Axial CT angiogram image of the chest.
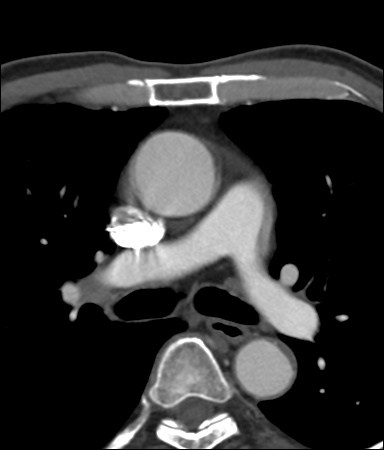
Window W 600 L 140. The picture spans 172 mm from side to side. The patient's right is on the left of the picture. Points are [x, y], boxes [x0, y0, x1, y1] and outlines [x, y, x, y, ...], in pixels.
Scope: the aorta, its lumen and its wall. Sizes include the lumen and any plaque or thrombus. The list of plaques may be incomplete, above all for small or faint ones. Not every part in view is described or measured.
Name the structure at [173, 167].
Contrast-filled lumen of the ascending aorta.
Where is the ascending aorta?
[137, 134, 212, 215].
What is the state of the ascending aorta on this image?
Slightly wide (borderline), with no dissection or stenosis.
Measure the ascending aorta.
Measuring 37 by 34 mm.
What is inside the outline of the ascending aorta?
Contrast-filled lumen: about 230 HU.
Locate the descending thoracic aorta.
[237, 339, 296, 393].
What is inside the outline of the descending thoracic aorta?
Contrast-filled lumen: about 230 HU. Non-calcified plaque or thrombus: [286, 352], along the left anterior wall.
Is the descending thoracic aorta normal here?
Single lumen, without aneurysm or stenosis.
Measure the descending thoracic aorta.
Diameter about 26 mm.